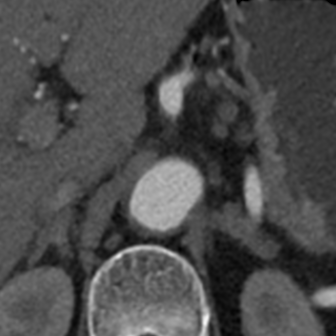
Axial CT angiography image of the abdomen.
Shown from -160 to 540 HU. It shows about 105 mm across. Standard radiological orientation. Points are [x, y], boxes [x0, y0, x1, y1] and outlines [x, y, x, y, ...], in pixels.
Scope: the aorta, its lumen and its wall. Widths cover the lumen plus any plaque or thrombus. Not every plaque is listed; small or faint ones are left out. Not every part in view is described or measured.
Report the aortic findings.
Abdominal aorta [127, 159, 201, 238]: not aneurysmal, dissected or narrowed, about 20 mm wide, cut at a slant. Lumen: about 300 HU. Non-calcified plaque or thrombus: [154, 234], on the posterior side, near 30 HU.